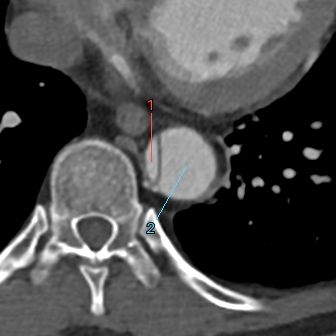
CT angiogram of the chest, axial slice.
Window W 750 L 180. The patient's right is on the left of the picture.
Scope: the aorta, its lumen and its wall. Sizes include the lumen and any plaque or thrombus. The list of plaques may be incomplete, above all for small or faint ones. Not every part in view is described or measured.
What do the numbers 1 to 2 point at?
1. True lumen of the descending thoracic aorta.
2. False lumen of the descending thoracic aorta.
Dissection of the descending thoracic aorta.